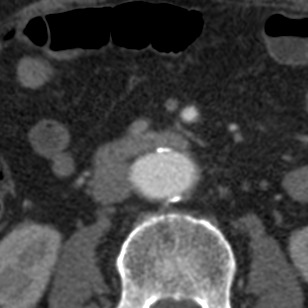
Axial CT angiography image of the abdomen.
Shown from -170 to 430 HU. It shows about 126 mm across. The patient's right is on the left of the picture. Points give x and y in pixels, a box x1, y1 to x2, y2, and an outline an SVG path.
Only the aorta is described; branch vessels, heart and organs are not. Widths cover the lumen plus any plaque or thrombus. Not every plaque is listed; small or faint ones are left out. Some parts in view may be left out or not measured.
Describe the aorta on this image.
Abdominal aorta: outline M159 147L177 148L187 153L195 160L200 171L195 191L177 203H149L138 198L129 186L128 174L133 163Z
- finding: no aneurysm, dissection or stenosis
- size: about 24 mm wide, cut at a slant
- patent lumen: outline M170 150L184 155L190 161L194 169L192 181L178 196L169 199L167 196L157 198L146 195L129 178L133 164L155 151L161 153Z
- non-calcified wall material: outline M130 181L146 196L163 198L165 203H149L138 198L129 186Z, along the right posterior wall; outline M192 158L200 171V180L195 191L184 199L180 194L190 186L195 177V169L190 160Z, on the left side
- wall calcification: (x=160, y=150), on the anterior side; (x=175, y=199), on the posterior side